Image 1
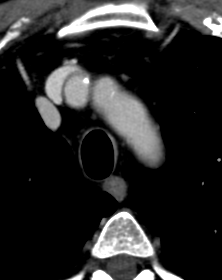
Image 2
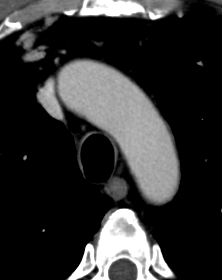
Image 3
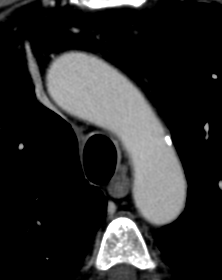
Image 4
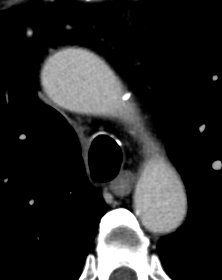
Axial CT series of the aorta from top to bottom.
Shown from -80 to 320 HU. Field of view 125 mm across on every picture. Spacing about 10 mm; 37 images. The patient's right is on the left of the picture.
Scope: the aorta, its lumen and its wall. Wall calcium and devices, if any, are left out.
Images 1-4 pass through the ascending aorta, aortic arch and descending thoracic aorta.
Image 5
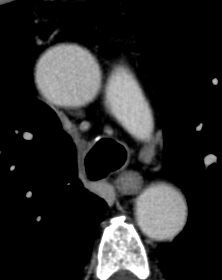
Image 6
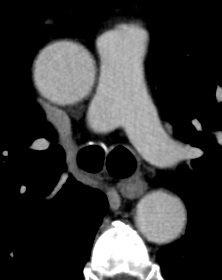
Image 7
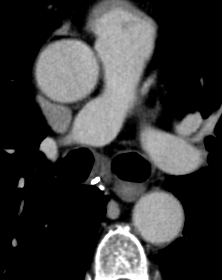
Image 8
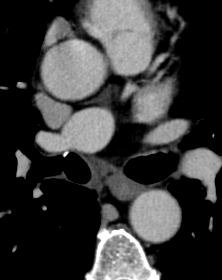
Images 5 to 8: ascending aorta and descending thoracic aorta.
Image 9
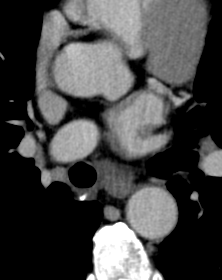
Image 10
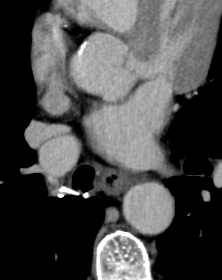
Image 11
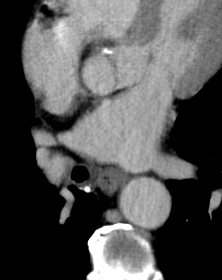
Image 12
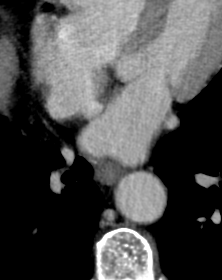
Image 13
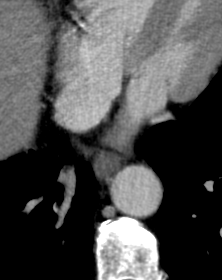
Images 9 to 13: proximal ascending aorta and descending thoracic aorta.
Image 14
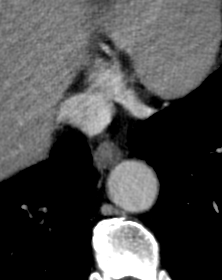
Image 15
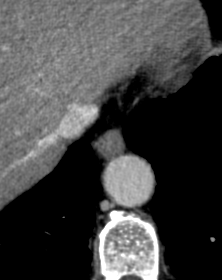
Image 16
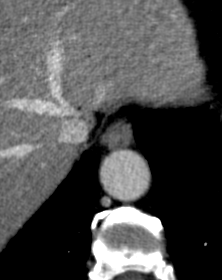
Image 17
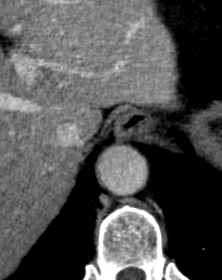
Images 14-17 pass through the descending thoracic aorta.
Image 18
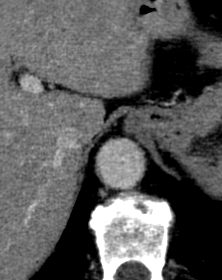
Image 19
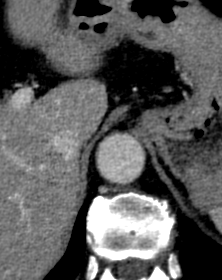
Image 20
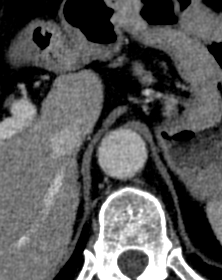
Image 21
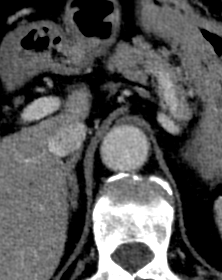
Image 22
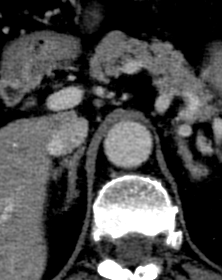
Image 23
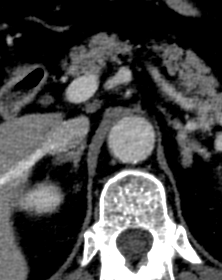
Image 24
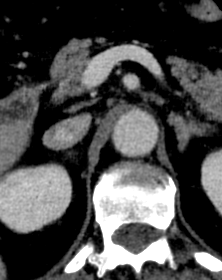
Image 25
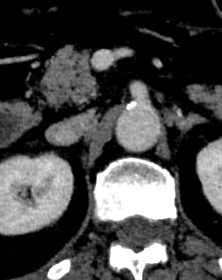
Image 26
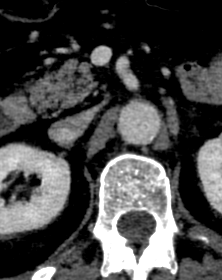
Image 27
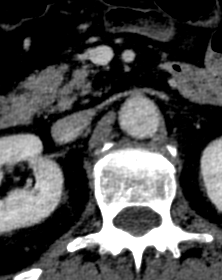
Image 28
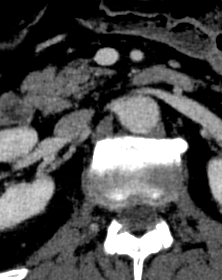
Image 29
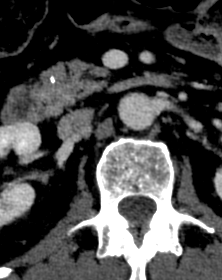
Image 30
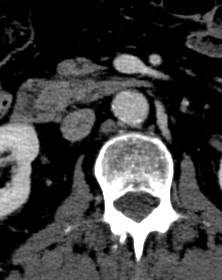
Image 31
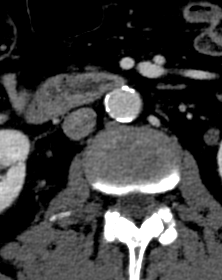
Images 29-31 pass through the abdominal aorta.
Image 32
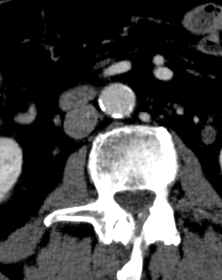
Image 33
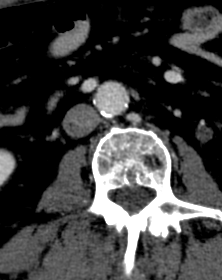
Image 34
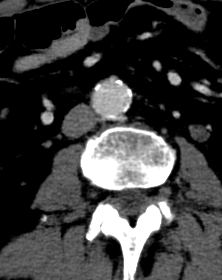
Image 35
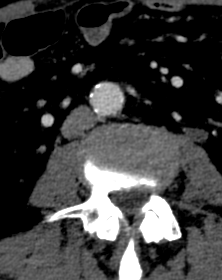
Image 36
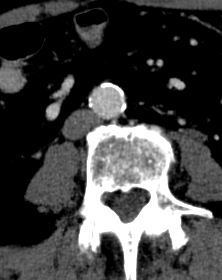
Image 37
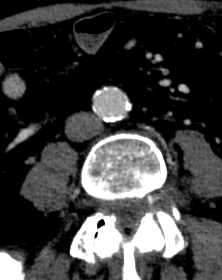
Images 32-37 pass through the abdominal aorta and aortic bifurcation.
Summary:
Contrast-enhanced, venous phase. Attenuation in the aorta is near 180 HU. No significant aortic disease.